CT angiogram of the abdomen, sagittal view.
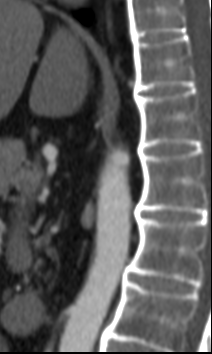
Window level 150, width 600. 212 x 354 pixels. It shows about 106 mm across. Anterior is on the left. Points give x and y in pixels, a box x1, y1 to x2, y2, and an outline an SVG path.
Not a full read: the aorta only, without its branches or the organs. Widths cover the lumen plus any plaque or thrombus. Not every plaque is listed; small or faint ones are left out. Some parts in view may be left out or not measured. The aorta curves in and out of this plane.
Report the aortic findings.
Abdominal aorta outline M113 150H120L128 156L125 175L131 207L125 268L109 300L91 351H59L66 324L70 320V309L85 287L97 255L100 176Z: single lumen, without aneurysm or stenosis, greatest width here about 16 mm.